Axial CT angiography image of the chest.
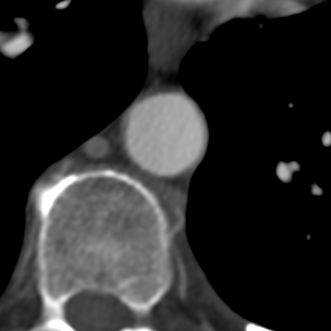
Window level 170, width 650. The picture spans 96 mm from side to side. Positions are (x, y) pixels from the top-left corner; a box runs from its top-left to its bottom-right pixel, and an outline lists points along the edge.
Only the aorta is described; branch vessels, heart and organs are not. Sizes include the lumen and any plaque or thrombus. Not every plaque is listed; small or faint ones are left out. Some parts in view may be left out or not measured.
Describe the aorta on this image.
Descending thoracic aorta (127, 95)-(202, 172): single lumen, without aneurysm or stenosis, diameter about 23 mm. Lumen: near 260 HU.